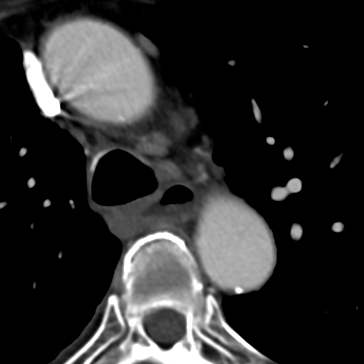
Transverse CT angiogram image through the chest.
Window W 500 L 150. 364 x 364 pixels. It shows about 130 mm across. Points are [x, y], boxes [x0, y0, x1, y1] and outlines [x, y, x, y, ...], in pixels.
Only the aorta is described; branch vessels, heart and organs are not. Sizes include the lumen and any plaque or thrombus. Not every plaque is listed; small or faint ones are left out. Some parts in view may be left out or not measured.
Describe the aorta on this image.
Ascending aorta outline [74, 20, 95, 20, 107, 24, 139, 49, 152, 80, 152, 104, 139, 117, 130, 122, 96, 119, 66, 100, 51, 83, 43, 66, 45, 41, 57, 26]: not aneurysmal, dissected or narrowed, about 31 mm wide, cut at a slant. Patent lumen: near 230 HU.
Descending aorta outline [217, 196, 246, 204, 272, 232, 276, 264, 257, 290, 228, 294, 204, 272, 196, 250, 198, 225, 206, 204]: single lumen, without aneurysm or stenosis, short axis about 27 mm (oblique cut). Patent lumen: near 230 HU. Calcified plaque: [238, 290], on the posterior side.